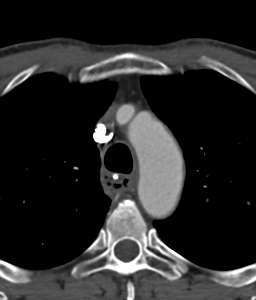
Axial CT angiography image of the upper chest.
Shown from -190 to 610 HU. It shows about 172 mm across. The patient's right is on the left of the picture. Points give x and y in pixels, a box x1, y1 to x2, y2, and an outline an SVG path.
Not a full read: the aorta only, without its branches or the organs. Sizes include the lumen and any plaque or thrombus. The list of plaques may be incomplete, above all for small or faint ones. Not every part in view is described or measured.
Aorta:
Aortic arch outline M128 112H132L135 115L141 112H147L152 119L162 125L179 152L181 158L180 188L173 206L164 214L153 215L149 213L140 199V165L137 152L129 137L130 123L125 119V115Z: not aneurysm-sized on this cut, with no dissection or stenosis, cut lengthwise, about 28 mm wide. Contrast-filled lumen: near 300 HU.
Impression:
No dissection or stenosis here.